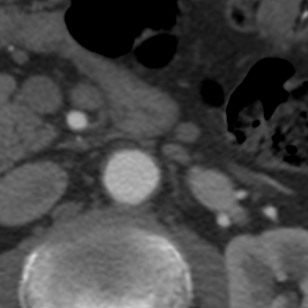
CT angiogram of the abdomen, axial slice.
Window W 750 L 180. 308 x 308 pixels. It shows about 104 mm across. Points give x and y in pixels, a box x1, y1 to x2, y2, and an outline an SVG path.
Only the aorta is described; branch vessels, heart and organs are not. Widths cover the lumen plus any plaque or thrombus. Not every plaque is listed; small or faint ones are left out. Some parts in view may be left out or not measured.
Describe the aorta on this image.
Abdominal aorta x1=105 y1=152 x2=158 y2=202: single lumen, without aneurysm or stenosis, 18 x 17 mm. Lumen: near 300 HU.